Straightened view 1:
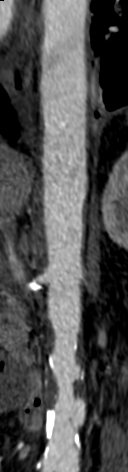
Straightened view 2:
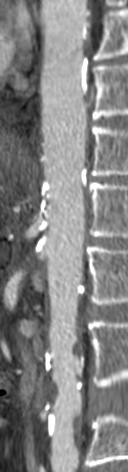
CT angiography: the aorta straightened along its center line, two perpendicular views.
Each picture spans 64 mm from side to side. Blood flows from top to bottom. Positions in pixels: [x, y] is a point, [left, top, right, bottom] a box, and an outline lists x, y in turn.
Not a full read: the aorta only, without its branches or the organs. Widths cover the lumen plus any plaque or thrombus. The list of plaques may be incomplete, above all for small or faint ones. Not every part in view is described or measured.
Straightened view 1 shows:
Aorta from the descending thoracic part to the abdominal part [39, 0, 88, 471]: single lumen, without aneurysm or stenosis, up to about 23 mm wide on this picture. Non-calcified plaque or thrombus: [50, 336]; outline [48, 373, 51, 374, 57, 388, 52, 396, 55, 398, 52, 406, 46, 403]; [78, 389]. Wall calcification: [47, 449]; [49, 424]; [51, 362]; [75, 346]; [76, 438].
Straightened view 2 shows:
Aorta from the descending thoracic part to the abdominal part [35, 0, 90, 471]: single lumen, without aneurysm or stenosis, greatest width here about 23 mm. Non-calcified plaque or thrombus: [51, 390]; [76, 427]. Wall calcification: [45, 186]; [51, 421]; [84, 84].
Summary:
No aneurysm, dissection or stenosis here. Calcified plaque and non-calcified plaque or thrombus.